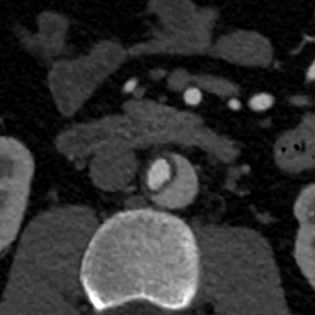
Axial CT angiography image of the abdomen.
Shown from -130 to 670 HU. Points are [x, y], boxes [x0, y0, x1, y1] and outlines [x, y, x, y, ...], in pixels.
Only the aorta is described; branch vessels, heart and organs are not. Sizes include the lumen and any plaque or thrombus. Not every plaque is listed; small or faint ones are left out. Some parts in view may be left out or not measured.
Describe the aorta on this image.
Abdominal aorta [147, 155, 196, 207]: dissection, with two lumens. True lumen: [158, 173], along the right anterior wall. False lumen: [181, 191], along the left posterior wall, near 230 HU.